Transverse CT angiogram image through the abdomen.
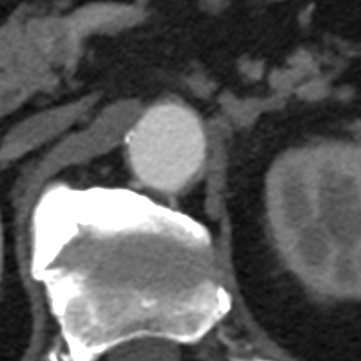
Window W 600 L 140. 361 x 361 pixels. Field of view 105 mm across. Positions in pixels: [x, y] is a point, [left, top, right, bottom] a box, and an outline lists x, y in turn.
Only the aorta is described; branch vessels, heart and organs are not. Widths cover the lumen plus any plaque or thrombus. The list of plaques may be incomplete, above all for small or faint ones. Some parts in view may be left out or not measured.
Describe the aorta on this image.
Abdominal aorta [127, 107, 204, 189]: no aneurysm, dissection or stenosis, measuring 25 by 22 mm. Contrast-filled lumen: about 270 HU. Non-calcified wall material: [195, 177], on the left posterior side, about 100 HU.